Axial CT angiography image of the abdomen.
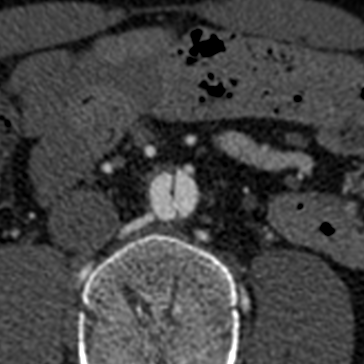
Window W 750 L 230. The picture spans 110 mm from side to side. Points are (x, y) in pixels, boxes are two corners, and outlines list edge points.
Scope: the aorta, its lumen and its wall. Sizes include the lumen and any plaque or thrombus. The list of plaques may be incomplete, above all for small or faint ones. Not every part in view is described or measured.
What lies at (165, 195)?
False lumen of the abdominal aorta.
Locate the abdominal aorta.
(152, 173)-(195, 216).
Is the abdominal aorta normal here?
Dissected, with a true and a false lumen.
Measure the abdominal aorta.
About 14 mm across.
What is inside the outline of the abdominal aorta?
True lumen: outline (179, 173) (186, 175) (195, 189) (193, 207) (185, 213) (174, 211) (174, 180), along the left wall, near 350 HU. False lumen: outline (169, 178) (173, 180) (172, 216) (166, 216) (163, 207) (159, 210) (154, 207) (153, 188) (161, 179) (166, 182), along the right wall, about 350 HU.